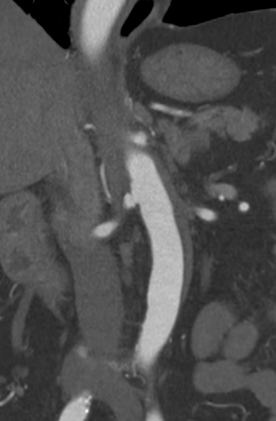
CT angiography of the abdomen, coronal view.
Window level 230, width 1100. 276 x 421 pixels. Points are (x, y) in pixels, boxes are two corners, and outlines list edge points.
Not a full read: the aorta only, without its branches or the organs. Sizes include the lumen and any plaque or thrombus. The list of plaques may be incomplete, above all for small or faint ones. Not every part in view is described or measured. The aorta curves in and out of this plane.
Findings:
Descending thoracic aorta (72, 0)-(123, 56): non-enhancing wall thickening beside the lumen, cut off-center by this plane. Lumen: outline (88, 0) (123, 0) (104, 39) (93, 52) (84, 42) (84, 16). Wall thickening: (79, 20).
Abdominal aorta outline (108, 134) (144, 136) (141, 153) (156, 160) (158, 177) (173, 185) (171, 213) (182, 219) (191, 245) (186, 295) (148, 363) (135, 351) (148, 311) (153, 241) (141, 207) (124, 201) (127, 185) (118, 163) (137, 151) (135, 143): no aneurysm, dissection or stenosis, cut off-center by this plane. Lumen: outline (133, 152) (145, 154) (153, 162) (171, 206) (182, 251) (182, 283) (177, 285) (180, 293) (176, 316) (165, 341) (148, 363) (139, 357) (137, 345) (147, 317) (154, 255) (150, 229) (141, 205) (138, 201) (124, 201) (126, 194) (133, 191) (129, 172) (129, 158). Non-calcified plaque or thrombus: (124, 170); (172, 200); (187, 258).
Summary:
Non-enhancing wall thickening of the descending thoracic aorta. Non-calcified plaque or thrombus.